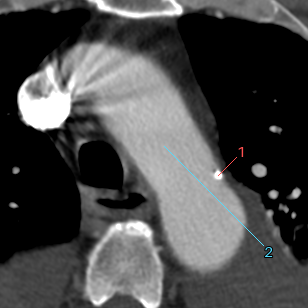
CT angiography of the upper chest, axial slice.
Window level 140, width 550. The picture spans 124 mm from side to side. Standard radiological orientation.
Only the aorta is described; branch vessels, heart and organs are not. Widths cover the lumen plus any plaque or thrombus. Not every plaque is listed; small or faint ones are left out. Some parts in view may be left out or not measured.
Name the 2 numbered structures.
1. Wall calcification in the aortic arch.
2. Contrast-filled lumen of the aortic arch.
No aneurysm, dissection or stenosis here. Atherosclerosis, with calcified plaque.